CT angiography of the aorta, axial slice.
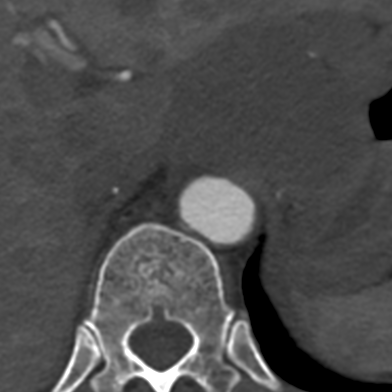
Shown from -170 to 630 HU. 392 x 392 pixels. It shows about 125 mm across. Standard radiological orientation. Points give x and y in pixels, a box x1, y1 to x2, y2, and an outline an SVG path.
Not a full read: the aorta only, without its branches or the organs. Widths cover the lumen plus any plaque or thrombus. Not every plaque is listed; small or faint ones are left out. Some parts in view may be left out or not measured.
Aorta:
Aorta x1=181 y1=178 x2=253 y2=242: no aneurysm, dissection or stenosis, about 20 mm wide, cut at a slant. Lumen: about 370 HU.
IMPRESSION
No aneurysm, dissection or stenosis here.